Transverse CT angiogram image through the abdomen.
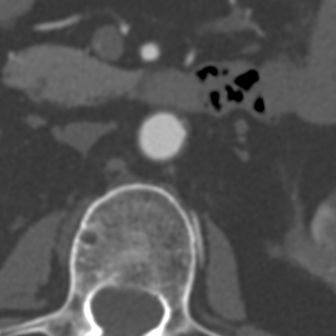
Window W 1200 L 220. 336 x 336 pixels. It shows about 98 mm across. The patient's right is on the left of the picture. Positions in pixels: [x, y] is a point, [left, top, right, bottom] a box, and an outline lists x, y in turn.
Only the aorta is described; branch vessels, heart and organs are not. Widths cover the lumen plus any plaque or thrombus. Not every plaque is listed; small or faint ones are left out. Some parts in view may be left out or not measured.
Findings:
Abdominal aorta [137, 108, 189, 160]: not aneurysmal, dissected or narrowed, measuring 16 by 15 mm. Patent lumen: near 480 HU.
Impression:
No aneurysm, dissection or stenosis here.